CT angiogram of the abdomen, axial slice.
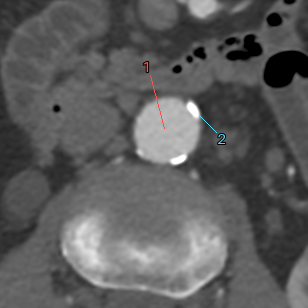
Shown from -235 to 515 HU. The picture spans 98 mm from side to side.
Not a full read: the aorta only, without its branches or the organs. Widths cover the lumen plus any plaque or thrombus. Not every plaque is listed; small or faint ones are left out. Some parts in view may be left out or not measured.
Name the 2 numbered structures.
1. Lumen of the abdominal aorta.
2. Wall calcification in the abdominal aorta.
No aneurysm, dissection or stenosis here. Atherosclerosis, with aortic wall calcification.